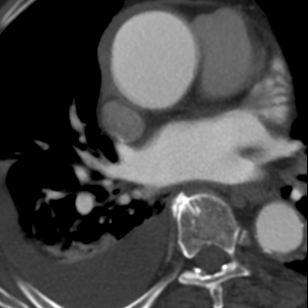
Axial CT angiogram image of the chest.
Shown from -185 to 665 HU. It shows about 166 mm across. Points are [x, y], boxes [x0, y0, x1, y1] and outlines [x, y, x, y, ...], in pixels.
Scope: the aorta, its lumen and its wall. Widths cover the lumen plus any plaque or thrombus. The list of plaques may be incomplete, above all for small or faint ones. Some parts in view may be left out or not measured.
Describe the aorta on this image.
Ascending aorta outline [139, 4, 160, 5, 174, 13, 190, 30, 196, 47, 193, 76, 185, 90, 170, 105, 149, 110, 134, 109, 120, 100, 105, 75, 98, 56, 99, 40, 105, 29, 123, 10]: aneurysmal, about 55 mm across. Non-calcified plaque or thrombus: outline [139, 4, 160, 5, 167, 11, 149, 10, 135, 14, 122, 24, 113, 39, 111, 71, 114, 83, 121, 93, 142, 107, 141, 110, 134, 109, 120, 100, 105, 75, 98, 56, 99, 40, 105, 29, 123, 10], along the right anterior wall.
Descending thoracic aorta outline [271, 204, 286, 205, 303, 223, 300, 242, 285, 252, 278, 250, 265, 252, 257, 237, 257, 219, 261, 211]: no aneurysm, dissection or stenosis, measuring 27 by 25 mm.